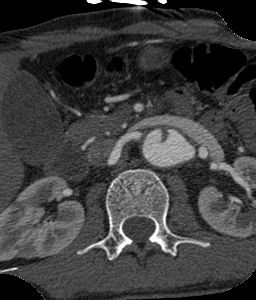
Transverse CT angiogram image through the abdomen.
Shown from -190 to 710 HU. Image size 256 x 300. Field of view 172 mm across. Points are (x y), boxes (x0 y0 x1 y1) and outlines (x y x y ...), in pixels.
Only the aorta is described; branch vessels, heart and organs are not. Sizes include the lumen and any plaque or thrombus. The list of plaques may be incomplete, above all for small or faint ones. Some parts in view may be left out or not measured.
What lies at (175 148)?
Patent lumen of the abdominal aorta.
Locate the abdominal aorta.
Outline (158 127 166 127 180 134 193 148 193 154 188 159 166 167 158 167 151 164 143 154 141 136).
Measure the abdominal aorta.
Measuring 35 by 26 mm.
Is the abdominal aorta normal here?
Aneurysm.
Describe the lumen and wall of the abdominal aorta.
Patent lumen: about 380 HU. Non-calcified wall material: (164 131), on the anterior side.